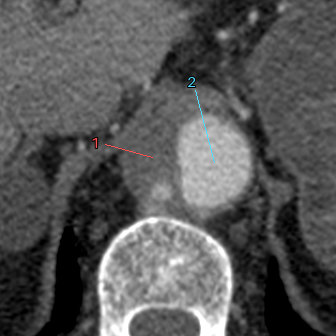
Transverse CT angiography image through the aorta.
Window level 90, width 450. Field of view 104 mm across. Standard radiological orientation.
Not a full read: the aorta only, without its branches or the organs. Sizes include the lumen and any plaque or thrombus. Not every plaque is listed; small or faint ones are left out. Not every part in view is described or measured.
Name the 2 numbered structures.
1. Non-calcified plaque or thrombus in the aorta.
2. True lumen of the aorta.
Dissection of the aorta.